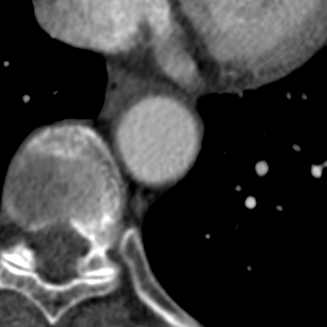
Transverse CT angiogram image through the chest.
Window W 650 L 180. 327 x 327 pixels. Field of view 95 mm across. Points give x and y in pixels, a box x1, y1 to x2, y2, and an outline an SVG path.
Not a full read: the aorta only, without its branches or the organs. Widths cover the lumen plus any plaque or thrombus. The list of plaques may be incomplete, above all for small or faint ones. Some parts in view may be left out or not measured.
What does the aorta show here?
Descending thoracic aorta x1=119 y1=98 x2=196 y2=182: single lumen, without aneurysm or stenosis, measuring 25 by 22 mm.